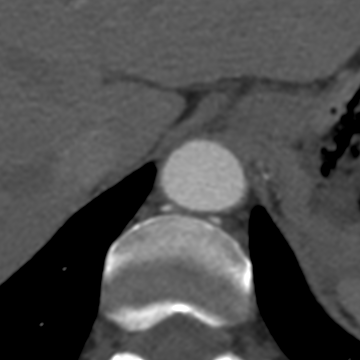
Transverse CT angiography image through the aorta.
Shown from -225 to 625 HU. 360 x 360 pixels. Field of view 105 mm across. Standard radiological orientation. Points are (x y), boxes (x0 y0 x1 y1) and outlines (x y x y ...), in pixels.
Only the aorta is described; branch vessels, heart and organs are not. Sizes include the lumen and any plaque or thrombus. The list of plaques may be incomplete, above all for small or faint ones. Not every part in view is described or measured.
Findings:
Aorta outline (188 142 214 142 237 161 242 170 242 193 235 203 218 210 197 210 176 203 165 192 162 170 169 156): normal, measuring 24 by 20 mm.
Conclusion:
Normal aorta here.